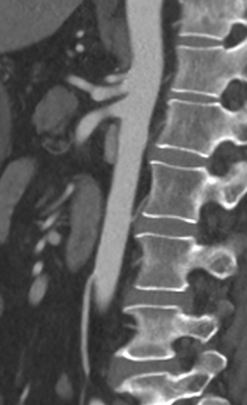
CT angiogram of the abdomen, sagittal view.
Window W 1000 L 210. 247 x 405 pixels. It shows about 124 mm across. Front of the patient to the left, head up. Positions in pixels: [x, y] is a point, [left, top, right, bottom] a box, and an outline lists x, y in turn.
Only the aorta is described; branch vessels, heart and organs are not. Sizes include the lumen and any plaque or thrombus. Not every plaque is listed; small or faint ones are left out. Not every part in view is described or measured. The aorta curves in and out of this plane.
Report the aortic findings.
Aorta from the descending thoracic part to the abdominal part: outline [127, 0, 161, 0, 162, 65, 141, 153, 121, 264, 109, 299, 99, 301, 94, 270, 119, 146, 122, 120, 116, 115, 116, 106, 127, 96, 119, 90, 121, 84, 118, 81, 127, 77, 123, 71, 131, 68, 133, 58]
- finding: not aneurysmal, dissected or narrowed
- size: greatest width here about 17 mm